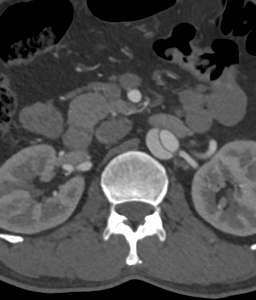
Transverse CT angiogram image through the abdomen.
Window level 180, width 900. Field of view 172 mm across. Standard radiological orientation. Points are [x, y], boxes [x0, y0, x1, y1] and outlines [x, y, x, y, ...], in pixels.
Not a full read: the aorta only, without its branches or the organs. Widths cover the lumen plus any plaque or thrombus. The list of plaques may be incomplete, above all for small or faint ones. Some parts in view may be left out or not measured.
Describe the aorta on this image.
Abdominal aorta [147, 129, 177, 158]: dissection, with two lumens, 22 x 19 mm. True lumen: outline [162, 130, 168, 131, 176, 139, 177, 147, 174, 151, 167, 149, 163, 145, 160, 138, 160, 132], on the left side, about 320 HU. False lumen: outline [153, 129, 157, 129, 157, 139, 160, 145, 172, 155, 170, 157, 158, 157, 148, 147, 147, 135], along the right posterior wall, about 270 HU.